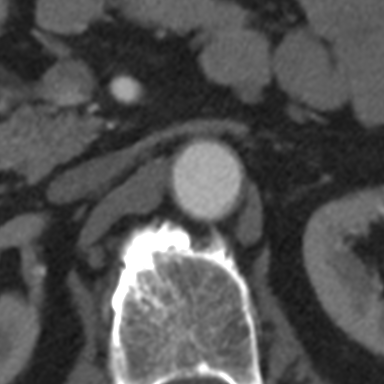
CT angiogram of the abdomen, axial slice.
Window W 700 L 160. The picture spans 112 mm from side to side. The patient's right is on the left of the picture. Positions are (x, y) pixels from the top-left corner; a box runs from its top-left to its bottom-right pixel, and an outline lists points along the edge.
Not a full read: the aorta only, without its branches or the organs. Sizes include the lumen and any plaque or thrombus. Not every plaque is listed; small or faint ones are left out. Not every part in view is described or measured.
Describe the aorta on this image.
Abdominal aorta outline (196, 145) (217, 145) (243, 176) (240, 201) (224, 215) (198, 215) (186, 208) (177, 194) (175, 166) (184, 152): single lumen, without aneurysm or stenosis, about 21 mm across.